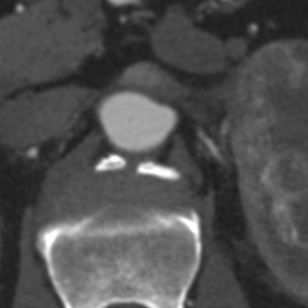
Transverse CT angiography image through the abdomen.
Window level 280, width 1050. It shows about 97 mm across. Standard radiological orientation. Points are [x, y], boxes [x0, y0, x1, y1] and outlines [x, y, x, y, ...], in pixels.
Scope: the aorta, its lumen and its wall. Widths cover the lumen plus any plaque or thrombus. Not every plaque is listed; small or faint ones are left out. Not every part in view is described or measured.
Findings:
Abdominal aorta [100, 93, 165, 151]: not aneurysmal, dissected or narrowed, 22 x 18 mm. Lumen: about 420 HU.
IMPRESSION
No aneurysm, dissection or stenosis here.